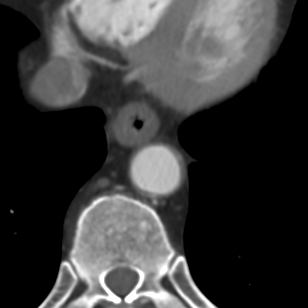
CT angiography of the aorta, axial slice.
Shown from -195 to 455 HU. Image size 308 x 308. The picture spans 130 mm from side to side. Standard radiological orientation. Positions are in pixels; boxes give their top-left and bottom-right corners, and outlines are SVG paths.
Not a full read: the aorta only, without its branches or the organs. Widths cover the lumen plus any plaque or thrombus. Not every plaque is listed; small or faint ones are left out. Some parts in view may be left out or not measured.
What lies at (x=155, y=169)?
Contrast-filled lumen of the aorta.
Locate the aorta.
x1=128 y1=141 x2=184 y2=197.
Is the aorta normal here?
Not aneurysmal, dissected or narrowed.
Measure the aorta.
25 x 24 mm.
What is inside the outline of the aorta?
Contrast-filled lumen: near 280 HU.